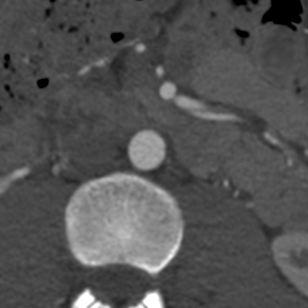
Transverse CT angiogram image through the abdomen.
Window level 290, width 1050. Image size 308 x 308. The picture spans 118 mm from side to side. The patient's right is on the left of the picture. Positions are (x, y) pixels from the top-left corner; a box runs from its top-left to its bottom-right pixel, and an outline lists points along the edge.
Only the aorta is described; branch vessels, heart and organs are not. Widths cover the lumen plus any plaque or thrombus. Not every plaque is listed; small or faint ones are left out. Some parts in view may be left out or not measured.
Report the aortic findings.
Abdominal aorta (128, 130)-(164, 169): unremarkable, diameter about 15 mm. Patent lumen: about 410 HU.